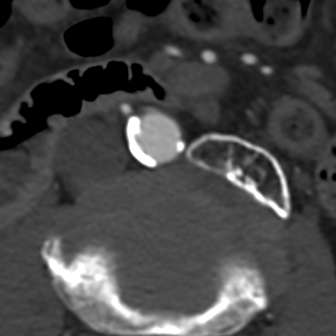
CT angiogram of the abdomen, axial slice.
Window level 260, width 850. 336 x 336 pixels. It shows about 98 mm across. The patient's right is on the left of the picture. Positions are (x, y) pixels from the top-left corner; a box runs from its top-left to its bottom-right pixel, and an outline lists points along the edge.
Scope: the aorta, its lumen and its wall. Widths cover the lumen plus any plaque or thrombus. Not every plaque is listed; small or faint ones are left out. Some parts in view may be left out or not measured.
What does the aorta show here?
Abdominal aorta (131, 115)-(180, 164): single lumen, without aneurysm or stenosis, diameter about 15 mm. Patent lumen: outline (149, 116) (164, 117) (176, 126) (179, 140) (171, 157) (158, 161) (145, 150). Wall calcification: (138, 154), on the right side; (180, 146), on the left side.